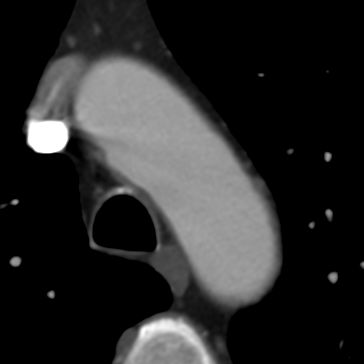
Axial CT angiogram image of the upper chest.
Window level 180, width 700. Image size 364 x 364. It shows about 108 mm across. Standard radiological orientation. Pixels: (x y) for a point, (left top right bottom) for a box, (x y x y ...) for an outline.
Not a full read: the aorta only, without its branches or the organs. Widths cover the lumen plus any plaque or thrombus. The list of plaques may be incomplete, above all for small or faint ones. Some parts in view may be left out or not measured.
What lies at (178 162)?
Contrast-filled lumen of the aortic arch.
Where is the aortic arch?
Outline (107 59 134 61 173 86 221 138 264 202 273 234 273 269 255 298 223 298 214 294 195 273 163 211 141 187 114 169 93 136 75 123 77 85 91 68).
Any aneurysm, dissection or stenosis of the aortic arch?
Not aneurysmal, dissected or narrowed.
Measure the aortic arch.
Seen along its length, about 29 mm in width.
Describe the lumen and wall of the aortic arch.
Contrast-filled lumen: about 250 HU.